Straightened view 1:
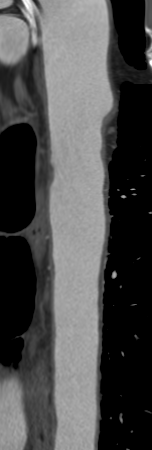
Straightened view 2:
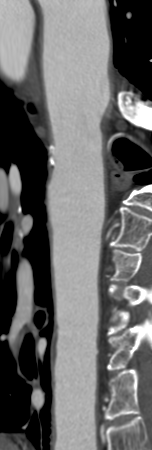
CT angiography: the aorta straightened along its center line, two perpendicular views.
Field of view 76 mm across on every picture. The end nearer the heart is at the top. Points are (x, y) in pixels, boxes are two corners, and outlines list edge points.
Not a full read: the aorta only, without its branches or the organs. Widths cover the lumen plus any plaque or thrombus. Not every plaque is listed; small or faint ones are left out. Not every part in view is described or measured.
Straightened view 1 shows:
Aorta from the ascending part to the descending thoracic part (37, 0)-(117, 449): borderline in width in the ascending part, below aneurysm size; no dissection or stenosis, up to about 36 mm wide on this picture. Non-calcified plaque or thrombus: (44, 93); (104, 151); outline (105, 170) (108, 171) (109, 179) (106, 203) (103, 201) (105, 197) (102, 192).
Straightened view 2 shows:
Aorta from the ascending part to the descending thoracic part (37, 0)-(112, 449): borderline in width in the ascending part, below aneurysm size; no dissection or stenosis, greatest width here about 35 mm. Non-calcified plaque or thrombus: (48, 127); (53, 356). Calcified plaque: (52, 147); (52, 162).
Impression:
Borderline calibre of the ascending aorta. Atherosclerosis, with calcified and non-calcified wall material.